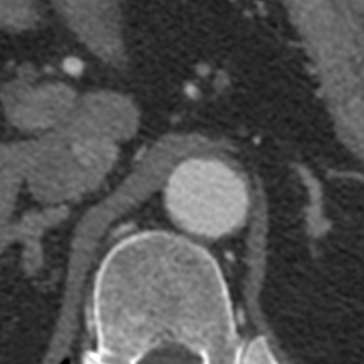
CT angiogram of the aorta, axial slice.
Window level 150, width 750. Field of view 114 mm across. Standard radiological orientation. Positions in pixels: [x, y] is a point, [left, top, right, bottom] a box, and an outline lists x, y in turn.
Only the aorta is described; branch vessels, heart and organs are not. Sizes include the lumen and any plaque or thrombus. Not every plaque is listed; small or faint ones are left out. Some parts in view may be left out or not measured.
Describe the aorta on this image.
Aorta: [165, 153, 245, 237]
- finding: no aneurysm, dissection or stenosis
- size: measuring 27 by 24 mm
- contrast-filled lumen: about 270 HU